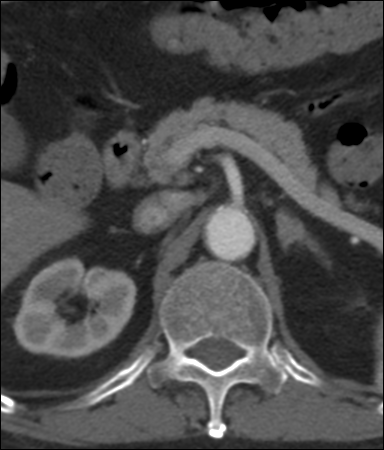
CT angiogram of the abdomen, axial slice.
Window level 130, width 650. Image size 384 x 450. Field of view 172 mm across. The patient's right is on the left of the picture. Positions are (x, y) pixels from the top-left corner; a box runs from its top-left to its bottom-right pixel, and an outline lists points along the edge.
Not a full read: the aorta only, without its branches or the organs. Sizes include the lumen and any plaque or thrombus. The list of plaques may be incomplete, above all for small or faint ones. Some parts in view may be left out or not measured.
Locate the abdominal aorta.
Outline (228, 207) (236, 207) (246, 217) (252, 229) (251, 246) (235, 258) (217, 255) (209, 244) (207, 234) (207, 225) (212, 217) (220, 209).
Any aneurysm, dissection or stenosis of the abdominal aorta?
Single lumen, without aneurysm or stenosis.
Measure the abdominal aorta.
Diameter about 22 mm.
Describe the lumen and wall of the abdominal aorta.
Lumen: about 260 HU.